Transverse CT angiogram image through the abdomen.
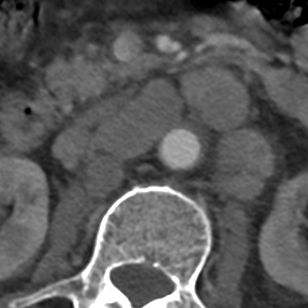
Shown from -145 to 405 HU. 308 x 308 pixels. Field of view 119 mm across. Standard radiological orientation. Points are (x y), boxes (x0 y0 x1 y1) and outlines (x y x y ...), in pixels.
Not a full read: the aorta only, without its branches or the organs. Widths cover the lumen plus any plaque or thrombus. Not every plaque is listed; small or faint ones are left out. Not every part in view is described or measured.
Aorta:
Abdominal aorta outline (172 129 190 131 197 138 199 155 186 168 172 168 160 156 163 138): single lumen, without aneurysm or stenosis, 16 x 15 mm.
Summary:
No aneurysm, dissection or stenosis here.